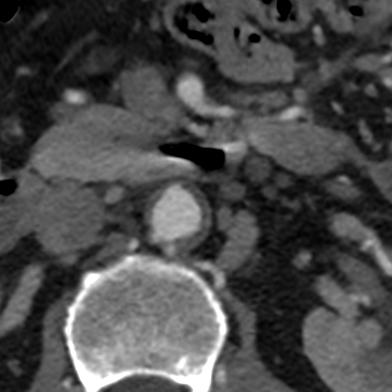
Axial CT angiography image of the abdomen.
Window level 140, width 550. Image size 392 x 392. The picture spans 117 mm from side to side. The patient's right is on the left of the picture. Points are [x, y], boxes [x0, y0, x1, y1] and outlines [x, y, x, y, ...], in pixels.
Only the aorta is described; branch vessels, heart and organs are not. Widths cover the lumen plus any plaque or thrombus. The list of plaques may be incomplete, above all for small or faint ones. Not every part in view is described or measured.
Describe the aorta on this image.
Abdominal aorta [149, 191, 204, 246]: no aneurysm, dissection or stenosis, measuring 18 by 17 mm. Contrast-filled lumen: outline [170, 193, 188, 193, 198, 205, 195, 228, 177, 237, 157, 233, 154, 225, 154, 209], about 230 HU. Non-calcified plaque or thrombus: [187, 239], on the posterior side.